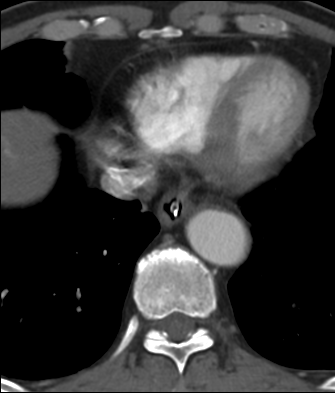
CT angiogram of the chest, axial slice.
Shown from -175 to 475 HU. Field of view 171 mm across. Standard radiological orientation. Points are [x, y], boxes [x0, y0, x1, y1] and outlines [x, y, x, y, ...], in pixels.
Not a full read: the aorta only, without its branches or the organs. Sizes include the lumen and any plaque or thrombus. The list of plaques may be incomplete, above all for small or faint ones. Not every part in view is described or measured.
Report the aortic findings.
[{"segment": "descending aorta", "location": "outline [204, 211, 231, 215, 241, 225, 244, 245, 243, 251, 236, 261, 230, 264, 219, 264, 203, 257, 194, 248, 189, 236, 190, 221]", "finding": "no aneurysm, dissection or stenosis", "size": "about 26 mm wide, cut at a slant"}]